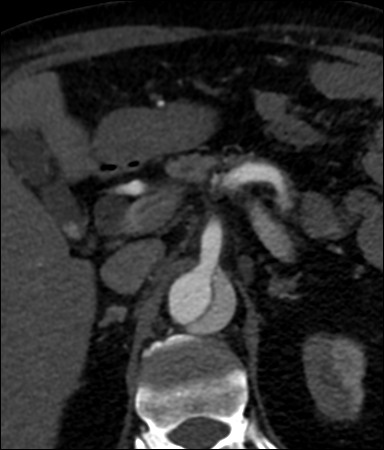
Transverse CT angiography image through the aorta.
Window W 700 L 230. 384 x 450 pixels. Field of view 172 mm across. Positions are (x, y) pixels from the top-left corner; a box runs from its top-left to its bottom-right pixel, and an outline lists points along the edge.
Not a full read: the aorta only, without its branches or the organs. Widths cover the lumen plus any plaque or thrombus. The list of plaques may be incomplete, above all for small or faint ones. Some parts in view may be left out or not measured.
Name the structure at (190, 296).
True lumen of the aorta.
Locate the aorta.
(170, 270)-(233, 332).
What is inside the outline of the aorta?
True lumen: outline (192, 270) (212, 270) (213, 278) (209, 284) (210, 302) (195, 319) (195, 323) (180, 323) (170, 311) (170, 291) (178, 278), along the right anterior wall, near 340 HU. False lumen: (223, 300), along the left wall, about 230 HU.
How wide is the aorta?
About 29 mm across.
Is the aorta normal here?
Dissected, with a true and a false lumen.